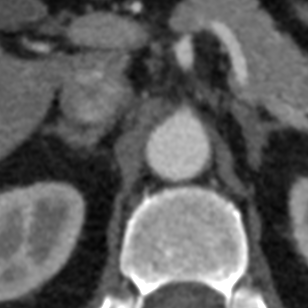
CT angiogram of the aorta, axial slice.
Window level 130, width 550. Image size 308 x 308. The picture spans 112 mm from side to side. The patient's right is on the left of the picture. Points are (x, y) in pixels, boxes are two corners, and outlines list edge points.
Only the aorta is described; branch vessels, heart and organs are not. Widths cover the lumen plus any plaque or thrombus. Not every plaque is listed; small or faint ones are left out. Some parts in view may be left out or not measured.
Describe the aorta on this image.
Aorta: (146, 115)-(209, 178)
- finding: no aneurysm, dissection or stenosis
- size: diameter about 23 mm
- contrast-filled lumen: about 240 HU